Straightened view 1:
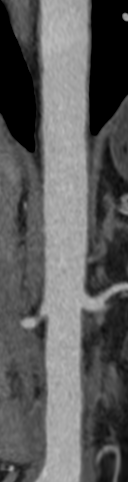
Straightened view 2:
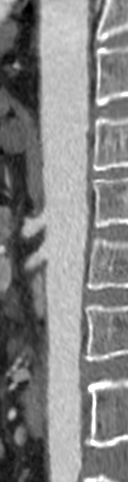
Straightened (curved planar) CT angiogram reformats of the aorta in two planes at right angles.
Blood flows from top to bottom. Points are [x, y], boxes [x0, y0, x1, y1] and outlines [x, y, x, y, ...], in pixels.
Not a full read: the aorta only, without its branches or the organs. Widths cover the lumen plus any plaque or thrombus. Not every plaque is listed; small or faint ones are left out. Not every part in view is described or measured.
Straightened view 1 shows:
Aorta from the descending thoracic part to the abdominal part: [34, 0, 91, 481]
- finding: single lumen, without aneurysm or stenosis
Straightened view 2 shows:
Aorta from the descending thoracic part to the abdominal part: [34, 0, 89, 481]
- finding: not aneurysmal, dissected or narrowed
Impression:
No aneurysm, dissection or stenosis here.